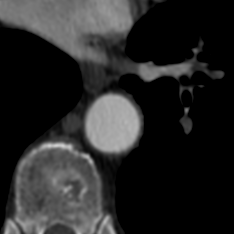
CT angiography of the chest, axial slice.
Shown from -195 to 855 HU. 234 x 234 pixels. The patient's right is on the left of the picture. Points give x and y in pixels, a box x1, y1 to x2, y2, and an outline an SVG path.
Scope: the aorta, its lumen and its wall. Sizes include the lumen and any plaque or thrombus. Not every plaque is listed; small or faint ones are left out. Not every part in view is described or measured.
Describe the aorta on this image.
[{"segment": "descending thoracic aorta", "location": "x1=87 y1=96 x2=137 y2=151", "finding": "single lumen, without aneurysm or stenosis", "lumen": "about 490 HU"}]